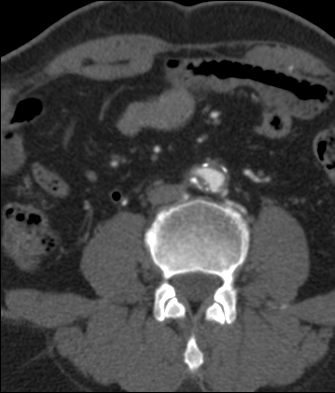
CT angiography of the abdomen, axial slice.
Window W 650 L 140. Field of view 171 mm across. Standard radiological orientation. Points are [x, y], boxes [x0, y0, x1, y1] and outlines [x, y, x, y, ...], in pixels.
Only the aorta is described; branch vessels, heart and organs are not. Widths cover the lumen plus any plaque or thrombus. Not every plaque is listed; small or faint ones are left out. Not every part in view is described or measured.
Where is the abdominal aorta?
Outline [208, 161, 219, 162, 228, 173, 226, 186, 216, 193, 208, 193, 186, 181, 186, 174, 195, 165].
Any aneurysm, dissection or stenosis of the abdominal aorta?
Narrowed lumen (stenosis).
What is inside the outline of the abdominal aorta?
Lumen: [214, 177], taking 30% of the vessel's area, near 320 HU. Non-calcified wall material: [192, 172], on the right side; outline [210, 161, 219, 162, 227, 170, 228, 181, 222, 190, 219, 187, 224, 181, 224, 176, 210, 167], along the left wall. Calcified plaque: [205, 165], on the anterior side.
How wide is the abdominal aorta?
22 x 16 mm.